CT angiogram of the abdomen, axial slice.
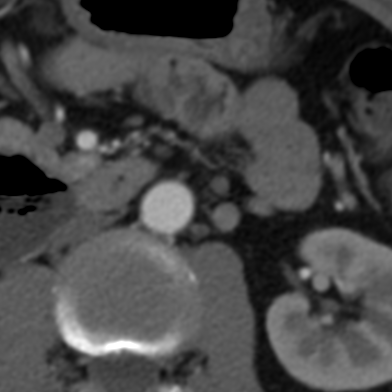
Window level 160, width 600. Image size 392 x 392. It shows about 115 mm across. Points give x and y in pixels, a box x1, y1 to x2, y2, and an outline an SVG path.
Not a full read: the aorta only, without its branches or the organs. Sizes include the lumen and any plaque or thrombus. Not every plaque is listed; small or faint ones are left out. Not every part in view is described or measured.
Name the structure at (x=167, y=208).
Patent lumen of the abdominal aorta.
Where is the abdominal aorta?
x1=141 y1=182 x2=193 y2=233.
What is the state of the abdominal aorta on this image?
Normal.
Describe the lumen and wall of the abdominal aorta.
Patent lumen: about 250 HU.
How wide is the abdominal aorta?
16 x 14 mm.